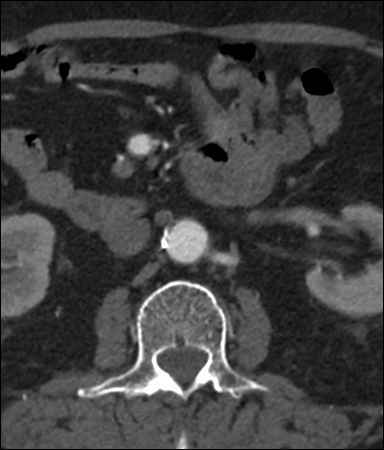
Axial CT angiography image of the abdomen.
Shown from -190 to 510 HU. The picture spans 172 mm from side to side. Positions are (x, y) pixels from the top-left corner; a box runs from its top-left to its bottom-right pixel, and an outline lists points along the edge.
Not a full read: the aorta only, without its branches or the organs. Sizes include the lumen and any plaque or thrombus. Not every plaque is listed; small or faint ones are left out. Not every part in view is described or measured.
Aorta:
Abdominal aorta outline (183, 221) (194, 222) (206, 234) (206, 246) (194, 260) (179, 260) (164, 248) (165, 233): no aneurysm, dissection or stenosis, about 19 mm across. Contrast-filled lumen: near 330 HU. Wall calcification: (164, 244), on the right side; (166, 233), on the right anterior side.
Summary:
No aneurysm, dissection or stenosis here. Atherosclerosis, with aortic wall calcification.